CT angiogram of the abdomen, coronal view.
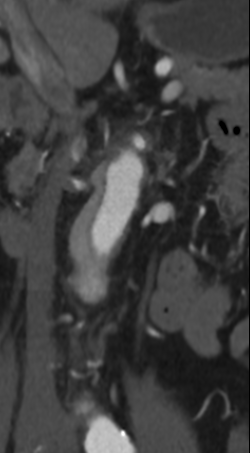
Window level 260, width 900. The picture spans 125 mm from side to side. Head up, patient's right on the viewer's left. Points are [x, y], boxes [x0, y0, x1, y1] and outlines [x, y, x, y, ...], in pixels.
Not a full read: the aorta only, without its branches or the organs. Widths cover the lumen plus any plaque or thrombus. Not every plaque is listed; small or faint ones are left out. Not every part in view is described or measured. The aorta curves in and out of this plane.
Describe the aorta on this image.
Abdominal aorta outline [131, 135, 147, 141, 152, 177, 139, 186, 140, 207, 127, 221, 126, 239, 116, 246, 118, 256, 100, 269, 106, 289, 100, 297, 81, 297, 76, 289, 81, 263, 70, 254, 68, 238, 78, 211, 98, 182, 91, 178, 104, 172, 113, 151, 131, 146, 124, 141]: dissected, though this cut is not the best view of it, only partly in this plane. True lumen: outline [128, 148, 140, 156, 142, 164, 136, 204, 109, 253, 99, 258, 104, 262, 97, 271, 85, 254, 88, 251, 96, 259, 90, 229, 108, 183, 114, 182, 105, 174, 108, 165], about 410 HU. False lumen: outline [90, 196, 94, 200, 85, 221, 84, 254, 91, 267, 100, 273, 96, 285, 100, 293, 99, 297, 82, 297, 76, 289, 81, 274, 81, 263, 73, 259, 73, 251, 68, 239, 77, 224, 76, 216, 80, 214, 79, 210, 85, 207], near 230 HU. Non-calcified plaque or thrombus: outline [115, 245, 119, 249, 114, 259, 111, 262, 101, 259, 107, 256]; [116, 153]; outline [135, 148, 148, 152, 150, 156, 148, 159, 154, 166, 148, 171, 152, 174, 151, 177, 147, 176, 147, 172, 143, 172, 142, 158, 134, 151].